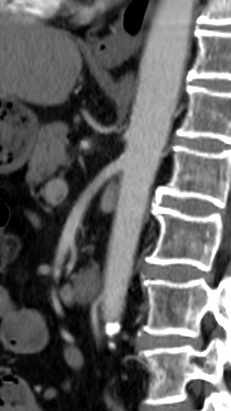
CT angiography of the abdomen, sagittal view.
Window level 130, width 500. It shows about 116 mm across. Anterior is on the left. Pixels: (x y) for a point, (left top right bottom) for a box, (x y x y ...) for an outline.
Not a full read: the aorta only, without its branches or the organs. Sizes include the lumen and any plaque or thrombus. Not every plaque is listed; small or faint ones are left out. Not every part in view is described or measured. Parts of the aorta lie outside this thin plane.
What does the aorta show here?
Aorta from the descending thoracic part to the abdominal part (100 0 199 334): single lumen, without aneurysm or stenosis, up to about 24 mm wide on this picture. Lumen: (161 71). Non-calcified wall material: outline (108 254 110 256 107 277 104 279 101 277 104 267 102 264); outline (144 41 147 42 147 47 144 53 144 63 140 66 141 83 138 86 135 78 137 74 134 71 139 67 137 61); outline (188 41 191 43 192 49 189 51 191 55 185 64 187 67 184 76 181 77). Wall calcification: (113 328).